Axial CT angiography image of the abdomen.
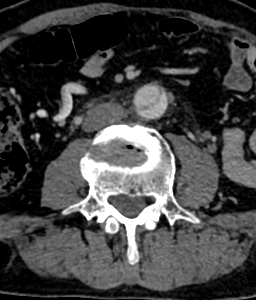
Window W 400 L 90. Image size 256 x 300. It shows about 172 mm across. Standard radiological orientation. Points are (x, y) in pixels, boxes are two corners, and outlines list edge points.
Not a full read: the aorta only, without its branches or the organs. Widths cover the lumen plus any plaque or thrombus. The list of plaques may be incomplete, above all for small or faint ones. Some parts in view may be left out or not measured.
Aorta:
Abdominal aorta (135, 86)-(166, 118): dissection, measuring 22 by 21 mm. True lumen: (147, 96), along the right anterior wall. False lumen: outline (163, 91) (166, 96) (166, 107) (159, 116) (148, 118) (142, 116) (137, 111) (137, 108) (146, 110) (154, 105), along the left posterior wall, near 160 HU.
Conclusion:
Dissection of the abdominal aorta.